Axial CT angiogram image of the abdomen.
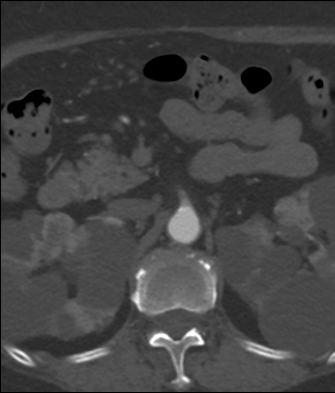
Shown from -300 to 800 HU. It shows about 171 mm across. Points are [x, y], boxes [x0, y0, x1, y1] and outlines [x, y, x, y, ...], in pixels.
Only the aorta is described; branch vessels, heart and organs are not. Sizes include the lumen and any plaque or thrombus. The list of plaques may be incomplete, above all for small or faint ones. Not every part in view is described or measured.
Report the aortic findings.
Abdominal aorta [168, 207, 199, 243]: single lumen, without aneurysm or stenosis, 18 x 16 mm. Contrast-filled lumen: near 420 HU.